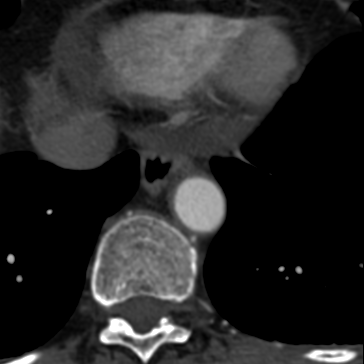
CT angiogram of the aorta, axial slice.
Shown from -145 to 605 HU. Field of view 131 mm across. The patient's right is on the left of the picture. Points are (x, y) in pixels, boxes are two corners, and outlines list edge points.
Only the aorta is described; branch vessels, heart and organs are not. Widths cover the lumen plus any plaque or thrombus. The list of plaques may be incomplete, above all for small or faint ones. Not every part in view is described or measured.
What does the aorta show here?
Aorta: (174, 176)-(223, 231)
- finding: single lumen, without aneurysm or stenosis
- size: measuring 21 by 18 mm
- contrast-filled lumen: about 350 HU